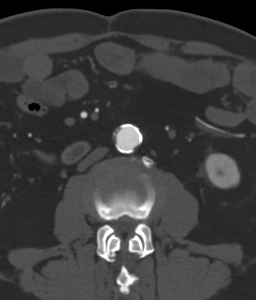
CT angiography of the abdomen, axial slice.
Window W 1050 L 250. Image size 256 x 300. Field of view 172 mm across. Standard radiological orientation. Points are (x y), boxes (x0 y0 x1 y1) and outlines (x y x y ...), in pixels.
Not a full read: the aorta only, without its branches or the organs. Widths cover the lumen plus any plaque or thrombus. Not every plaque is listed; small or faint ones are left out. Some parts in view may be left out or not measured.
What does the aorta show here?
Abdominal aorta: (116 129 137 148)
- finding: not aneurysmal, dissected or narrowed
- size: measuring 15 by 13 mm
- contrast-filled lumen: near 540 HU
Very bright spots ring the wall: stent struts or dense calcium.